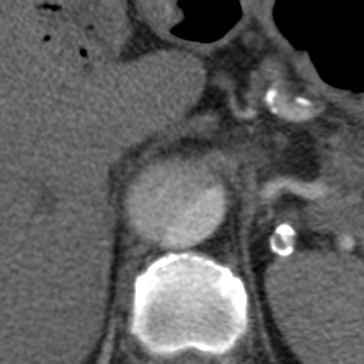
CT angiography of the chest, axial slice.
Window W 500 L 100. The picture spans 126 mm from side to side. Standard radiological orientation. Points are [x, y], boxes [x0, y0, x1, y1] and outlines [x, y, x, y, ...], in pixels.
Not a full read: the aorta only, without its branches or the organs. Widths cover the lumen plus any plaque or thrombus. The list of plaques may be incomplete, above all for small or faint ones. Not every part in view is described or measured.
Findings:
Descending thoracic aorta [131, 158, 223, 248]: dissection, diameter about 32 mm. True lumen: [190, 226], along the left posterior wall. False lumen: [173, 185], on the right anterior side, about 120 HU. Non-calcified plaque or thrombus: [212, 183], on the left anterior side, near 80 HU.
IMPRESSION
Dissection of the descending thoracic aorta.